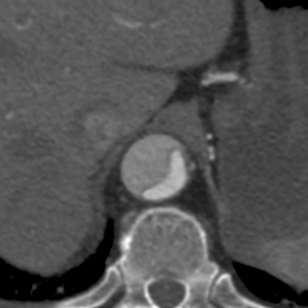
Transverse CT angiogram image through the aorta.
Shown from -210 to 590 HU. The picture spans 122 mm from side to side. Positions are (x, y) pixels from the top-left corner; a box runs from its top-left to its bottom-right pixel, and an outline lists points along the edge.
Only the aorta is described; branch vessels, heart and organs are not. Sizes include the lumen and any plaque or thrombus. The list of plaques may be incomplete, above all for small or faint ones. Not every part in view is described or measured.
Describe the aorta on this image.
Aorta: outline (151, 137) (174, 140) (187, 150) (193, 163) (191, 176) (186, 183) (172, 195) (162, 198) (145, 198) (133, 191) (124, 179) (126, 156) (140, 140)
- finding: dissection
- size: measuring 28 by 24 mm
- true lumen: outline (177, 149) (181, 152) (186, 169) (186, 179) (181, 188) (162, 198) (145, 198) (141, 193) (162, 182) (168, 174) (170, 154), along the left posterior wall
- false lumen: outline (151, 137) (167, 137) (181, 147) (173, 148) (167, 154) (167, 174) (162, 181) (155, 185) (141, 183) (138, 186) (131, 183) (130, 178) (124, 178) (124, 163) (126, 156) (140, 140), on the right anterior side, about 190 HU
- non-calcified plaque or thrombus: (189, 165), on the left side, near 70 HU